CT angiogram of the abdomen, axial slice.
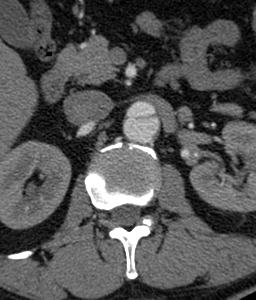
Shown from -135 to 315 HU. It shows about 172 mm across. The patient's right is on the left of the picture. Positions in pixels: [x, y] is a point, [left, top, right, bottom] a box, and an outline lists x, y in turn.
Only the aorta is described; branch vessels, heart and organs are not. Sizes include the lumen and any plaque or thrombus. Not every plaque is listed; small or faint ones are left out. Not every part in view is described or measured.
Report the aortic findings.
Abdominal aorta [124, 101, 158, 142]: dissection, with two lumens, 29 x 23 mm. True lumen: outline [137, 101, 149, 102, 154, 107, 155, 111, 151, 116, 155, 116, 157, 119, 128, 117, 126, 114, 127, 110], on the anterior side. False lumen: [140, 130], along the posterior wall, about 170 HU.